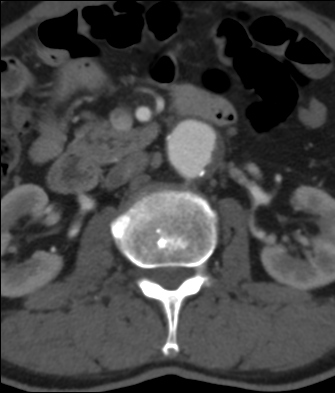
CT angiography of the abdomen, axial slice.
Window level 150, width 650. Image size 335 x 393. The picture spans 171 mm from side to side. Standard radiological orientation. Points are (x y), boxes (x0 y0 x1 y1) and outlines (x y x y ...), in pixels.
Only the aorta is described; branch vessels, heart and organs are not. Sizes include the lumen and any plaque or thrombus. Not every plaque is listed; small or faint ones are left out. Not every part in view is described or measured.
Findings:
Abdominal aorta (166 121 224 178): aneurysmal dilatation, about 30 mm across. Lumen: (191 146). Non-calcified plaque or thrombus: outline (213 127 223 140 224 152 222 161 215 171 208 174 204 167 211 161 211 151 214 148 216 136 212 130), along the left wall, near 20 HU. Wall calcification: (201 173), along the posterior wall.
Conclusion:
Aneurysm of the abdominal aorta. Calcified and non-calcified wall material.